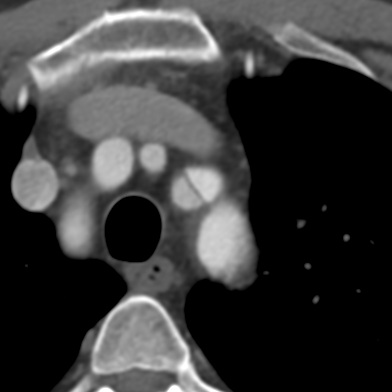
CT angiogram of the upper chest, axial slice.
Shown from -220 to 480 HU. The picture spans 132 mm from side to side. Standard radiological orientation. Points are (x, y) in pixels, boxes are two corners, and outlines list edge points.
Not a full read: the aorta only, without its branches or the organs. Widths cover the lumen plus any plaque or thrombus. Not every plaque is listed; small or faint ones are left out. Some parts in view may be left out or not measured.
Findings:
Aortic arch (173, 167)-(246, 274): part of a dissection that this cut does not show well, cut off-center by this plane. True lumen: outline (180, 179) (186, 181) (195, 195) (202, 197) (198, 206) (184, 208) (173, 199) (173, 186). False lumen: (208, 183); (222, 242). Non-calcified plaque or thrombus: (194, 225).
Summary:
Dissection of the aortic arch is only partly shown here.